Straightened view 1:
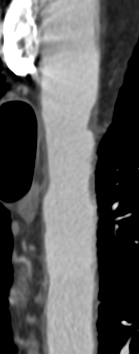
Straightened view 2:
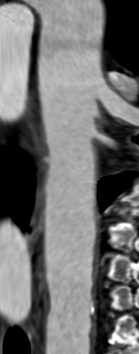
CT angiography: the aorta straightened along its center line, two perpendicular views.
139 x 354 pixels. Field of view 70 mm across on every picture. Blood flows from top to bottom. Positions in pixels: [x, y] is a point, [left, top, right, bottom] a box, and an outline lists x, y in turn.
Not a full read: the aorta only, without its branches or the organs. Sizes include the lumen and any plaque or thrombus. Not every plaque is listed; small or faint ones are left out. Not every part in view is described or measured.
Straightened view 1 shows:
Aorta from the ascending part to the descending thoracic part [39, 0, 99, 353]: single lumen, without aneurysm or stenosis, greatest width here about 29 mm. Non-calcified wall material: [46, 176]; [91, 187]; outline [94, 106, 96, 107, 96, 121, 93, 132, 88, 128, 88, 122].
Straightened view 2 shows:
Aorta from the ascending part to the descending thoracic part [24, 0, 107, 353]: not aneurysmal, dissected or narrowed, up to about 32 mm wide on this picture. Non-calcified wall material: [47, 300]; [92, 335]. Wall calcification: [92, 309].
Impression:
No aneurysm, dissection or stenosis here. Atherosclerosis, with calcified plaque and non-calcified plaque or thrombus.